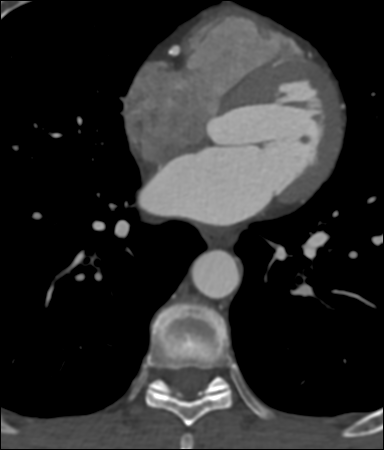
CT angiography of the chest, axial slice.
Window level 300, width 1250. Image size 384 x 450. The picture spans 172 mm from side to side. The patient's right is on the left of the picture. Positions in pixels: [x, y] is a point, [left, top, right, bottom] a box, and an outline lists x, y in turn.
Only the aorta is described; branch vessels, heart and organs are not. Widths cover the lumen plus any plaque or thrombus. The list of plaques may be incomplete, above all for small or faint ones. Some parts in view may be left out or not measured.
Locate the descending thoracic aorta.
[192, 251, 240, 297].
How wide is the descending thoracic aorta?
Diameter about 21 mm.
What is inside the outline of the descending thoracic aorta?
Lumen: about 450 HU.
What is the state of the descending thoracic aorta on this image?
Not aneurysmal, dissected or narrowed.